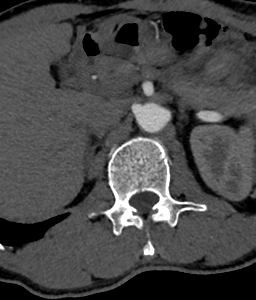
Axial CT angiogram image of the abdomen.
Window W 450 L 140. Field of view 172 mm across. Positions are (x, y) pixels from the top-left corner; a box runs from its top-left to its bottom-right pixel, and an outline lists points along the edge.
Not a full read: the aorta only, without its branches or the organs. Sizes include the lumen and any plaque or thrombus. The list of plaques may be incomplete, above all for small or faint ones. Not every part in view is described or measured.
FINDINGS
Abdominal aorta (138, 104)-(163, 130): single lumen, without aneurysm or stenosis, diameter about 18 mm.
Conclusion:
No aneurysm, dissection or stenosis here.